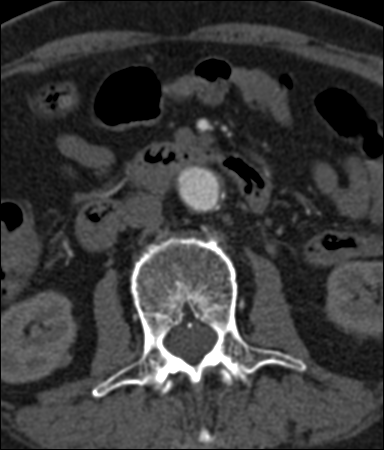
CT angiogram of the abdomen, axial slice.
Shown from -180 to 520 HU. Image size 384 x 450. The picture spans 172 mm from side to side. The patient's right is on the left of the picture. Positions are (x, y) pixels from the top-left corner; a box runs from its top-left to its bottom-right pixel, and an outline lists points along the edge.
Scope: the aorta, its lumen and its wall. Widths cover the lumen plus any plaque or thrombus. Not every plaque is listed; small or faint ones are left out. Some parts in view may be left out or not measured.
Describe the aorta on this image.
Abdominal aorta: (180, 167)-(224, 209)
- finding: no aneurysm, dissection or stenosis
- size: short axis about 18 mm (oblique cut)